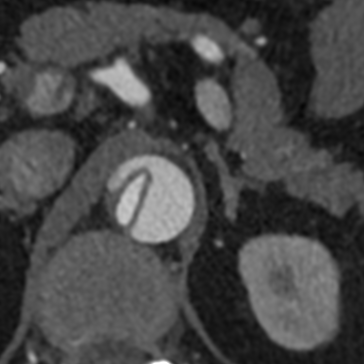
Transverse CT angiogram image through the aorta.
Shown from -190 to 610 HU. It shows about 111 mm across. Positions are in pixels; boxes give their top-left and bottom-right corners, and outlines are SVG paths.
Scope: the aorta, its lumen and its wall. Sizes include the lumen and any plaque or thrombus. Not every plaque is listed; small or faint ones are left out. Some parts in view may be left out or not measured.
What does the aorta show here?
Aorta x1=114 y1=157 x2=192 y2=242: dissected, with a true and a false lumen, 27 x 24 mm. True lumen: outline M141 175L144 182L137 204L131 219L123 224L116 217V206L125 189Z, on the right side, about 400 HU. False lumen: (x=167, y=206), near 340 HU.